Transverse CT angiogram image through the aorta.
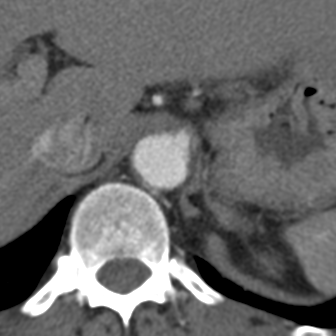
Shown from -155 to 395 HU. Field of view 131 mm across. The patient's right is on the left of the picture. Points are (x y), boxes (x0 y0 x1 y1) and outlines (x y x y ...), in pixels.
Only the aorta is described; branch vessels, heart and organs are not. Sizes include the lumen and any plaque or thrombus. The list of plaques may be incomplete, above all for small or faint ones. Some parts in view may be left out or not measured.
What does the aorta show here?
Aorta: (134 135 188 188)
- finding: not aneurysmal, dissected or narrowed
- size: diameter about 22 mm